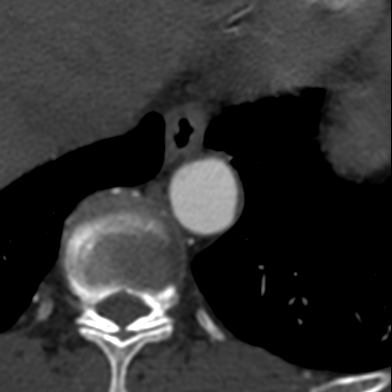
Axial CT angiogram image of the aorta.
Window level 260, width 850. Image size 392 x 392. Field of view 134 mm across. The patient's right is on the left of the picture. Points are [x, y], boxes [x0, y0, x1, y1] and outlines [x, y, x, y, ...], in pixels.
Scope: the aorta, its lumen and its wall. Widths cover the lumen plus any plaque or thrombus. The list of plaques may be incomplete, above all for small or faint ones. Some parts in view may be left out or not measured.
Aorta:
Aorta [172, 162, 234, 231]: not aneurysmal, dissected or narrowed, 24 x 22 mm.
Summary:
No aneurysm, dissection or stenosis here.